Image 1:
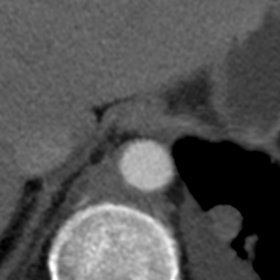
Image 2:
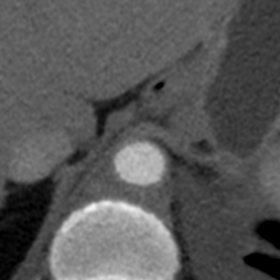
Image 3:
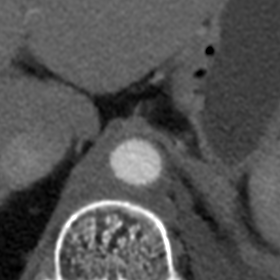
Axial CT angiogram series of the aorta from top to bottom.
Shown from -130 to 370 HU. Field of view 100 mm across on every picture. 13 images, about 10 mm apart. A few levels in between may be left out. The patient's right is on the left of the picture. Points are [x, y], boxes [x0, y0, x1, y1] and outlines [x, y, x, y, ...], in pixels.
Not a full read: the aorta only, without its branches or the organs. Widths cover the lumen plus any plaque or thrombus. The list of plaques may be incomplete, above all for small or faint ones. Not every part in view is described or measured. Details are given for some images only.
Image 1. Aorta [120, 143, 168, 189]: not aneurysmal, dissected or narrowed, 18 x 17 mm.
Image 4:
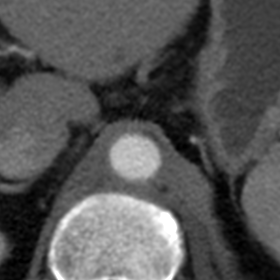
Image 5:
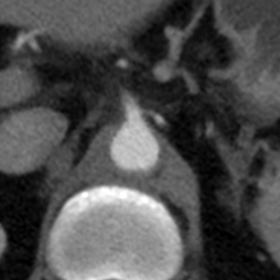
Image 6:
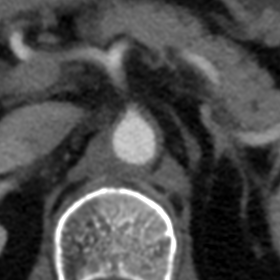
Image 4. Aorta [111, 135, 159, 176]: single lumen, without aneurysm or stenosis, 18 x 15 mm.
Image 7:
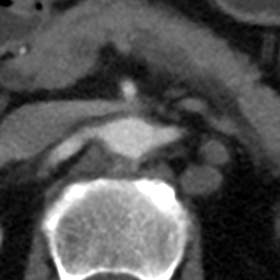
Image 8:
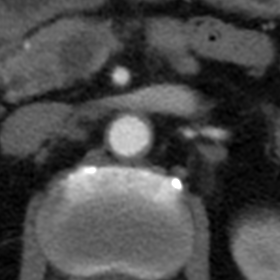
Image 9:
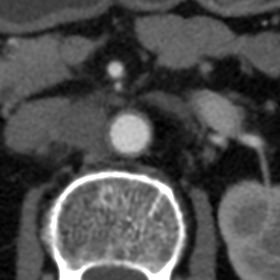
Image 8. Abdominal aorta [109, 117, 147, 153]: single lumen, without aneurysm or stenosis, diameter about 14 mm.
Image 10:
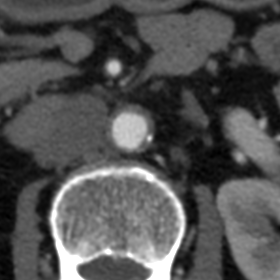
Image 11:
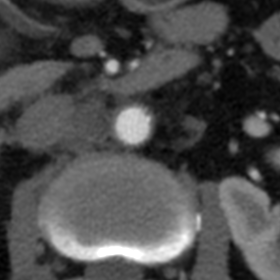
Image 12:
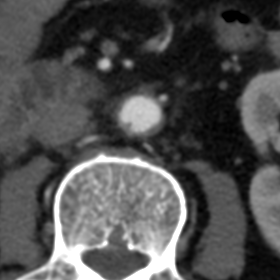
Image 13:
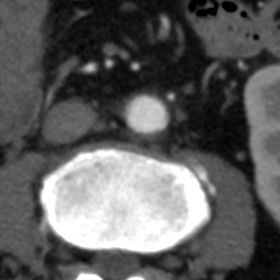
Image 10. Abdominal aorta [107, 107, 153, 153]: single lumen, without aneurysm or stenosis, measuring 18 by 17 mm. Patent lumen: [129, 129]. Non-calcified wall material: [144, 145], on the left posterior side; [146, 117], on the left anterior side.
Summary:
No aneurysm, dissection or stenosis on these images. Atherosclerosis, with non-calcified plaque or thrombus.